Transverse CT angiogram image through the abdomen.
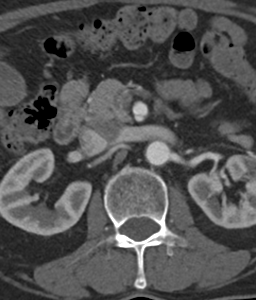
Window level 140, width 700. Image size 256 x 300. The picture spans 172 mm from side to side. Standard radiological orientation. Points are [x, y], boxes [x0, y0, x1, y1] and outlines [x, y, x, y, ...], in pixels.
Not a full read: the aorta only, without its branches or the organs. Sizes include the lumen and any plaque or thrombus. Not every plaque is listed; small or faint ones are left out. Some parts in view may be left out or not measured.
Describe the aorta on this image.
Abdominal aorta: outline [154, 142, 163, 143, 169, 152, 169, 157, 161, 163, 152, 163, 147, 157, 148, 147]
- finding: no aneurysm, dissection or stenosis
- size: diameter about 15 mm
- contrast-filled lumen: about 290 HU